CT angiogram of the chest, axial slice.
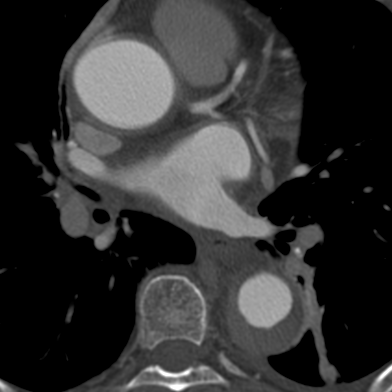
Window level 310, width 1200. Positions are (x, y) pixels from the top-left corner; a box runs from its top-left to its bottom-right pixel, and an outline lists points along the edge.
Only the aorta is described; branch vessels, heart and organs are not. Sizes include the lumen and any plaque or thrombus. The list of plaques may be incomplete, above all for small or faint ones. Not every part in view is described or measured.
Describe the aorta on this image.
Ascending aorta (74, 40)-(173, 128): no dissection or stenosis seen.
Descending aorta (228, 272)-(299, 352): non-enhancing wall thickening beside the lumen. Patent lumen: (264, 300), on the anterior side, taking 45% of the vessel's area, near 470 HU. Wall thickening: (265, 338), along the posterior wall, near 70 HU.